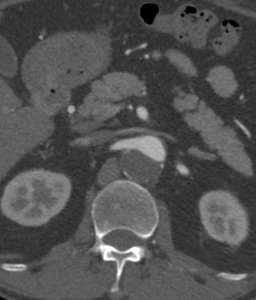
Transverse CT angiogram image through the abdomen.
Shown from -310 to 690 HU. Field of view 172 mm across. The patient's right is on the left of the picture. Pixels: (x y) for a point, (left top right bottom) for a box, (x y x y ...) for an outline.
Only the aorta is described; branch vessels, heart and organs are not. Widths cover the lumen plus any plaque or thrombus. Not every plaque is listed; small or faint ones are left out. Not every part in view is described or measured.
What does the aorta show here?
Abdominal aorta: outline (145 136 155 137 162 145 164 151 163 167 153 178 138 180 128 177 125 174 123 155 134 138)
- finding: dissection, with two lumens
- size: 32 x 28 mm
- true lumen: (151 146), along the left anterior wall, about 360 HU
- false lumen: outline (132 148 137 149 156 161 163 161 163 163 159 164 161 170 156 176 151 179 138 180 127 173 123 165 123 155), along the posterior wall, about 30 HU